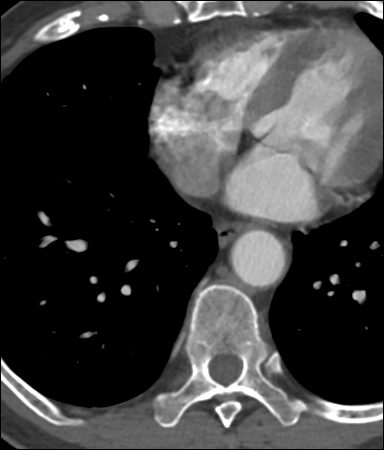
Axial CT angiogram image of the chest.
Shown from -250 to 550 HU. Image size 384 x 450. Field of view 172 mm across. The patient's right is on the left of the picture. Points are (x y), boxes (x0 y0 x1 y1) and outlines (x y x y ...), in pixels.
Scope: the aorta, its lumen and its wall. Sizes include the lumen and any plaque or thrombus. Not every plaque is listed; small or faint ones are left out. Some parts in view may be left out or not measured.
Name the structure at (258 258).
Contrast-filled lumen of the descending aorta.
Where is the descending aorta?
(233 231 282 285).
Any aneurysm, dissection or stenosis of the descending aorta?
Not aneurysmal, dissected or narrowed.
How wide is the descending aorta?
Measuring 25 by 22 mm.
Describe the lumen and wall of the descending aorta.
Contrast-filled lumen: about 330 HU.